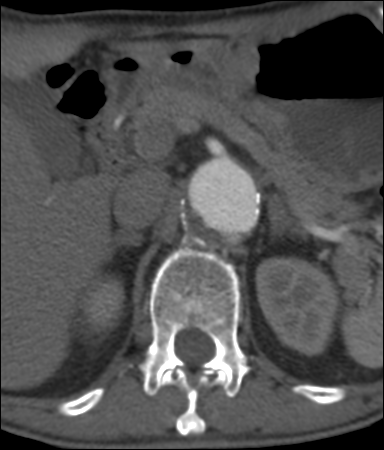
Transverse CT angiogram image through the aorta.
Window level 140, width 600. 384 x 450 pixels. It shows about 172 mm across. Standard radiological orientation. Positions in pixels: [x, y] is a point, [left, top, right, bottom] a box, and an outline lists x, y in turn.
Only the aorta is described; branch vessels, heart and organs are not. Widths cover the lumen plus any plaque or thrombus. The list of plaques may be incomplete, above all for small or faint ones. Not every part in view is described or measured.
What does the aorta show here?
Aorta [182, 158, 261, 248]: aneurysmal, 41 x 34 mm. Patent lumen: [223, 195], on the left anterior side, near 240 HU. Non-calcified wall material: outline [187, 205, 203, 218, 208, 227, 230, 234, 233, 242, 215, 245, 195, 234, 186, 218], on the right posterior side, about 40 HU.